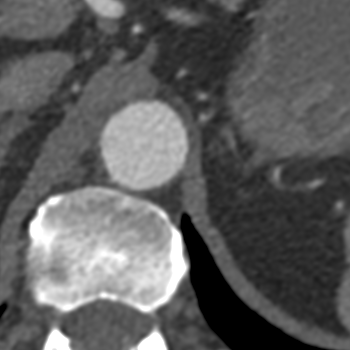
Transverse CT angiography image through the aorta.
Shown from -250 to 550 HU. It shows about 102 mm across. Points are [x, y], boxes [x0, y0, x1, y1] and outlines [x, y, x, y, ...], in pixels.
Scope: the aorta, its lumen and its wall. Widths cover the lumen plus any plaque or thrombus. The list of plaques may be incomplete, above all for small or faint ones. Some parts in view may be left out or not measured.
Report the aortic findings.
Aorta: outline [137, 103, 164, 106, 185, 134, 181, 166, 169, 178, 145, 188, 120, 183, 103, 157, 103, 132, 108, 122]
- finding: unremarkable
- size: about 25 mm across
- contrast-filled lumen: about 310 HU